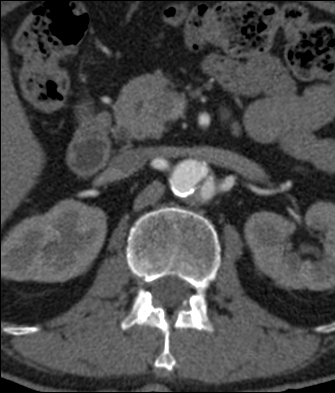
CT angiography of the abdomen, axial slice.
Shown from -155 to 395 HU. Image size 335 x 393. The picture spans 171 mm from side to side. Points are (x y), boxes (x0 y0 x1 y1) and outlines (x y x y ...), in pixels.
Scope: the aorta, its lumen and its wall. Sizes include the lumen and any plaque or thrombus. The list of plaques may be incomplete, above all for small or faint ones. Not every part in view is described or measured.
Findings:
Abdominal aorta (170 160 213 202): dissected, with a true and a false lumen, about 22 mm across. True lumen: (188 173), on the right anterior side. False lumen: outline (209 177 213 179 213 191 207 198 203 198 200 192), on the left posterior side, near 210 HU. Non-calcified wall material: (196 198), on the posterior side. Calcified plaque: (184 194), along the right posterior wall.
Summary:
Dissection of the abdominal aorta. Aortic wall calcification.